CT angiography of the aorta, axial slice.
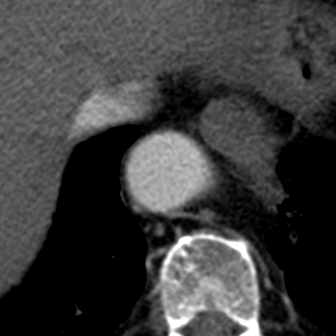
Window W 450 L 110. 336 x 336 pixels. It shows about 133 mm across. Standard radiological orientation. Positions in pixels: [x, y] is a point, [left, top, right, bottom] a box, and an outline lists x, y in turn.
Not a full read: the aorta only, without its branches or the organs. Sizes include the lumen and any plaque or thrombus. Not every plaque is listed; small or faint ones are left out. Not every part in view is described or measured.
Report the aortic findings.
Aorta [128, 133, 207, 210]: wider than usual, measuring 32 by 29 mm. Contrast-filled lumen: near 180 HU.